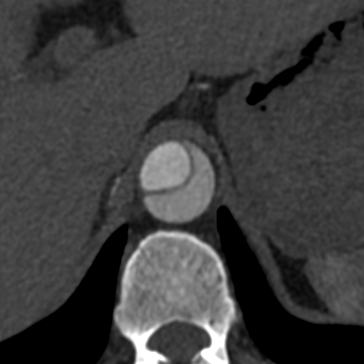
CT angiography of the aorta, axial slice.
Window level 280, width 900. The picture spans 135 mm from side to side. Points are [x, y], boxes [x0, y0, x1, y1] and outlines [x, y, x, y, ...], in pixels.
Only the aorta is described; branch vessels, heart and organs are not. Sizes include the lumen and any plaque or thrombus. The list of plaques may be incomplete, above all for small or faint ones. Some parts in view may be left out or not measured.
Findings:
Aorta outline [165, 142, 178, 142, 184, 148, 197, 149, 207, 159, 213, 173, 209, 201, 189, 219, 165, 219, 147, 206, 147, 193, 141, 186, 141, 168, 145, 159]: dissected, with a true and a false lumen, diameter about 28 mm. True lumen: outline [165, 142, 178, 142, 186, 150, 189, 174, 180, 185, 147, 190, 141, 186, 141, 168, 145, 159], along the right anterior wall. False lumen: [187, 202], along the left posterior wall, near 290 HU.
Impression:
Dissection of the aorta.